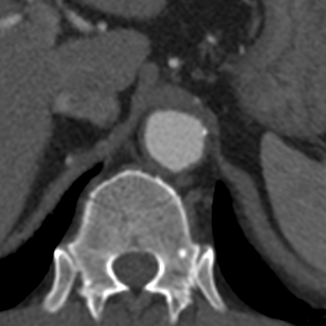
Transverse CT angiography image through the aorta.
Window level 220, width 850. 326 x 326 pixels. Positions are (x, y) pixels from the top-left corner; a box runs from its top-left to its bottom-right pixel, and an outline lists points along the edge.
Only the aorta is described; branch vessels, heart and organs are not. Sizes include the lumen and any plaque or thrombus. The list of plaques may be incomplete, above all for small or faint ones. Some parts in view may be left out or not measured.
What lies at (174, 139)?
Patent lumen of the aorta.
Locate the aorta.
Outline (156, 113) (181, 113) (198, 120) (198, 125) (203, 128) (198, 158) (182, 167) (169, 167) (151, 153) (146, 146) (146, 130) (148, 121).
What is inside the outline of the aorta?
Patent lumen: near 310 HU.
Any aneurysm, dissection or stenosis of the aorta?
Not aneurysmal, dissected or narrowed.